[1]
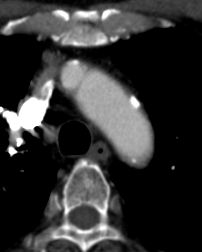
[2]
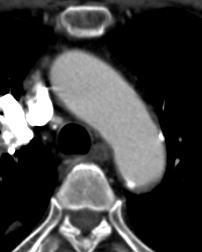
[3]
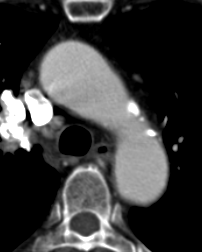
CT angiography of the aorta, axial stack going downward.
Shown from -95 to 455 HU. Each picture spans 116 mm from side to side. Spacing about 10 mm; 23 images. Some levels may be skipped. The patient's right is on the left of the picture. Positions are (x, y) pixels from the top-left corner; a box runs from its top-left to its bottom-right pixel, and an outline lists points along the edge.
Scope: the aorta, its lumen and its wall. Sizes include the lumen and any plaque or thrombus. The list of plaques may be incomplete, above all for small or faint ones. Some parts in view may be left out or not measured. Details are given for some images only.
Image 3. Aortic arch outline (67, 40) (88, 45) (101, 55) (156, 134) (166, 159) (166, 181) (154, 200) (136, 203) (118, 192) (114, 175) (117, 149) (114, 131) (104, 129) (98, 122) (55, 102) (40, 83) (40, 65) (46, 53): wider than usual, cut lengthwise, about 36 mm wide. Wall calcification: (132, 107); (151, 133).
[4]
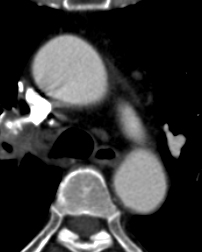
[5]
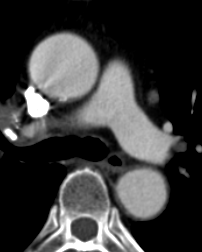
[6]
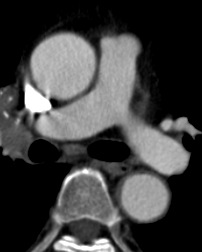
Image 6. Ascending aorta (30, 33)-(95, 99): slightly wide (borderline), with no dissection or stenosis, diameter about 38 mm. Descending thoracic aorta (121, 174)-(168, 220): not aneurysmal, dissected or narrowed, diameter about 28 mm.
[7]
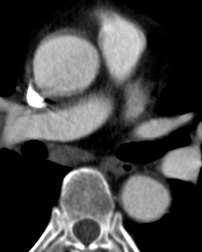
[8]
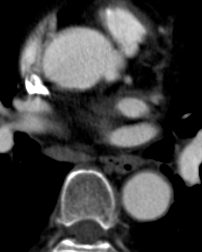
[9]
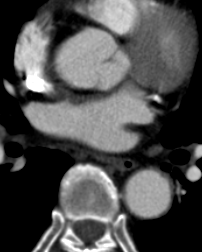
Image 7. Ascending aorta (33, 33)-(98, 93): borderline calibre; not dissected or narrowed, diameter about 37 mm. Descending thoracic aorta (122, 176)-(169, 221): not aneurysmal, dissected or narrowed, measuring 28 by 26 mm.
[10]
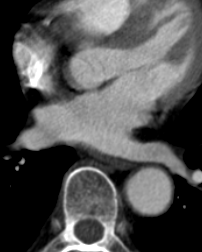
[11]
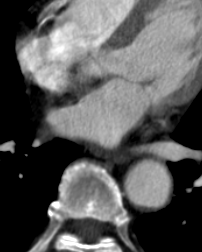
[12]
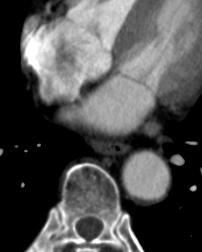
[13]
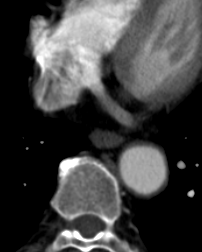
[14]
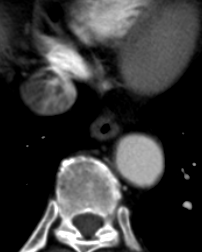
Image 10. Descending thoracic aorta (127, 167)-(171, 214): not aneurysmal, dissected or narrowed, 27 x 26 mm.
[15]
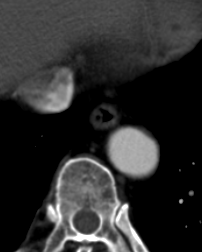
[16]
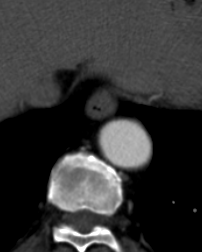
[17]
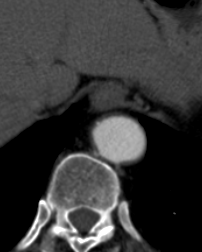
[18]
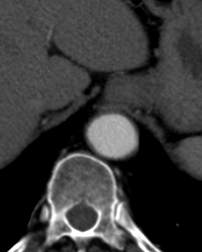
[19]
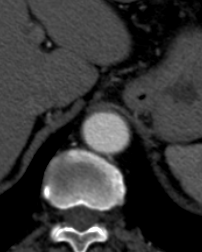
Image 19. Aorta (83, 113)-(128, 152): no aneurysm, dissection or stenosis, 27 x 23 mm.
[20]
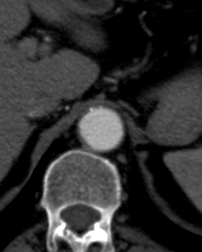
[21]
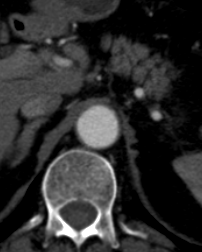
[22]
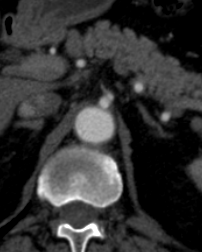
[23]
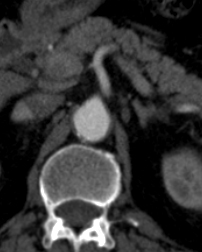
Image 21. Aorta (76, 106)-(117, 148): not aneurysmal, dissected or narrowed, about 24 mm across.
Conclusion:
Mild dilatation of the ascending aorta and aortic arch, seen from images 3 to 4. No dissection or stenosis on these images. Atherosclerosis, with aortic wall calcification.